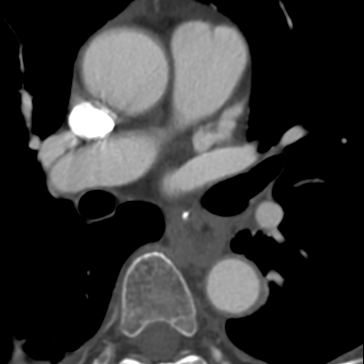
Axial CT angiogram image of the chest.
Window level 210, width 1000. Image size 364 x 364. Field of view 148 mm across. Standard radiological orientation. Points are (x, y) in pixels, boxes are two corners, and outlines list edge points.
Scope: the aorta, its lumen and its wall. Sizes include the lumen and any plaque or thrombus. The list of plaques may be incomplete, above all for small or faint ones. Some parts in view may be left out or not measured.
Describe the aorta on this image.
Proximal ascending aorta outline (112, 28) (133, 28) (149, 35) (160, 45) (167, 60) (167, 83) (163, 93) (152, 106) (139, 113) (125, 113) (97, 101) (84, 82) (82, 60) (85, 50) (96, 36): slightly wide (borderline), with no dissection or stenosis, diameter about 35 mm. Patent lumen: near 380 HU.
Descending aorta outline (222, 259) (244, 261) (259, 281) (256, 301) (244, 311) (229, 312) (216, 308) (207, 295) (207, 276): no aneurysm, dissection or stenosis, measuring 22 by 22 mm. Patent lumen: about 370 HU.